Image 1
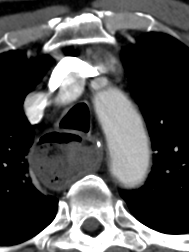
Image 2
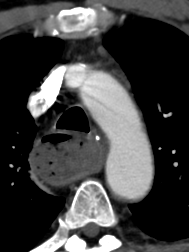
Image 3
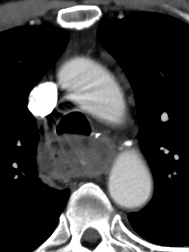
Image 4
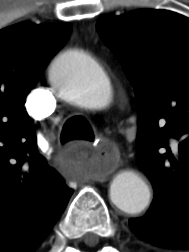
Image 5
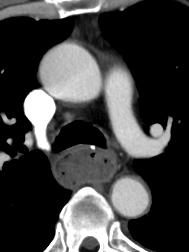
CT angiography of the aorta, axial stack going downward.
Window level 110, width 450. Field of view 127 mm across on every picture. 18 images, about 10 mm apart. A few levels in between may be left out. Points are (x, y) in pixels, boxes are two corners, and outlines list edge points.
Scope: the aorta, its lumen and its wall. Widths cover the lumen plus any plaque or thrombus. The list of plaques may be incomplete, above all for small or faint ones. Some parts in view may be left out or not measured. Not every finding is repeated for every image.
Image 4. Ascending aorta outline (70, 49) (82, 50) (102, 68) (109, 80) (111, 91) (110, 100) (105, 106) (100, 108) (81, 107) (57, 97) (51, 91) (51, 83) (49, 80) (49, 69) (51, 64) (61, 53): slightly wide (borderline), with no dissection or stenosis, about 35 mm wide, cut at a slant. Descending thoracic aorta outline (123, 172) (132, 172) (142, 176) (149, 186) (148, 203) (137, 213) (128, 215) (118, 213) (110, 198) (111, 183) (118, 174): no aneurysm, dissection or stenosis, measuring 30 by 27 mm.
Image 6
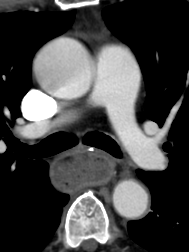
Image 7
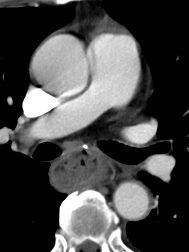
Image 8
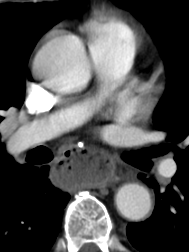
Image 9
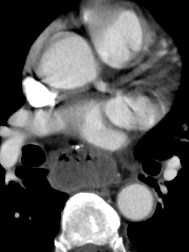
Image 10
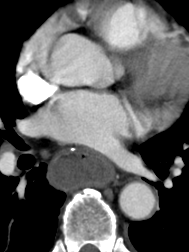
Image 10. Descending thoracic aorta outline (132, 183) (144, 184) (154, 197) (153, 207) (143, 218) (134, 218) (128, 215) (120, 204) (121, 193): not aneurysmal, dissected or narrowed, measuring 24 by 23 mm.
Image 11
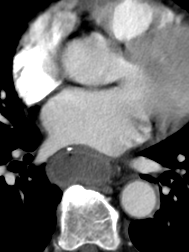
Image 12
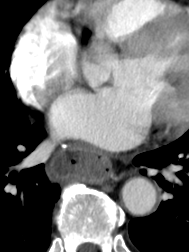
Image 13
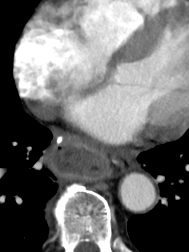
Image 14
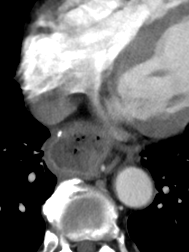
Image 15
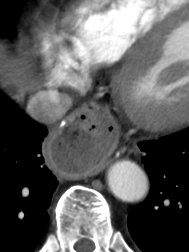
Image 12. Descending thoracic aorta outline (137, 178) (144, 179) (150, 183) (155, 190) (155, 202) (153, 206) (142, 214) (132, 213) (123, 201) (124, 186) (129, 181): not aneurysmal, dissected or narrowed, about 23 mm across.
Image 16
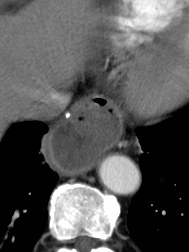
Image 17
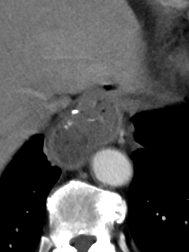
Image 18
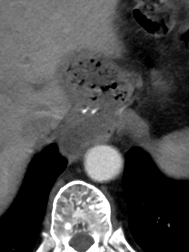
Image 16. Descending thoracic aorta outline (110, 154) (126, 157) (137, 169) (139, 179) (138, 184) (133, 191) (128, 193) (117, 193) (100, 184) (97, 178) (97, 167) (99, 163): not aneurysmal, dissected or narrowed, short axis about 25 mm (oblique cut).
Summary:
Mild dilatation of the ascending aorta, seen from images 6 to 7. No dissection or stenosis on these images. Atherosclerosis, with non-calcified plaque or thrombus.